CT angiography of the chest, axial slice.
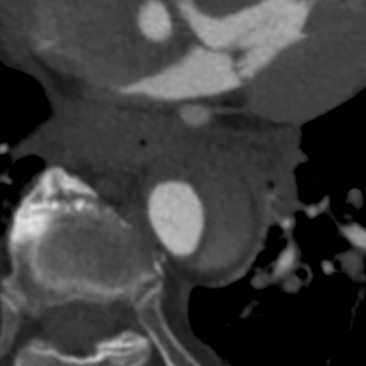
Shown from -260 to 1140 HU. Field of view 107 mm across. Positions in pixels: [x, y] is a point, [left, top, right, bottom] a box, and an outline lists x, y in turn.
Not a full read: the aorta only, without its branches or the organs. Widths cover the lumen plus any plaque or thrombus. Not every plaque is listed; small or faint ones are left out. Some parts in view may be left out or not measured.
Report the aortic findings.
Descending aorta: [147, 143, 256, 271]
- finding: dissection, with two lumens
- size: short axis about 31 mm (oblique cut)
- true lumen: outline [166, 180, 187, 182, 204, 206, 201, 238, 185, 257, 173, 255, 159, 241, 147, 215, 149, 192], along the right wall, about 690 HU
- false lumen: [226, 203], near 90 HU